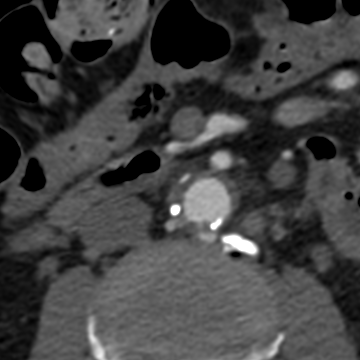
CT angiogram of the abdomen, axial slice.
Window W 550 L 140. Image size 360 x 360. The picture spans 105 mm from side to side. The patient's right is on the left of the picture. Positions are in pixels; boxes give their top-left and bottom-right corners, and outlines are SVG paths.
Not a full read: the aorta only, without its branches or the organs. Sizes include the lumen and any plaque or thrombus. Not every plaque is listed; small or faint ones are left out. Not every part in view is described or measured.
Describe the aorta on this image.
Abdominal aorta: x1=174 y1=178 x2=228 y2=230
- finding: single lumen, without aneurysm or stenosis
- size: 18 x 15 mm
- contrast-filled lumen: outline M205 178H214L224 188L228 209L209 221H195L186 214V192Z, near 230 HU
- non-calcified wall material: (x=180, y=192), on the right anterior side, about 40 HU
- wall calcification: (x=175, y=210), along the right wall; (x=213, y=226), along the left posterior wall